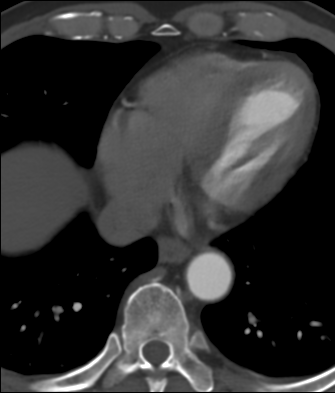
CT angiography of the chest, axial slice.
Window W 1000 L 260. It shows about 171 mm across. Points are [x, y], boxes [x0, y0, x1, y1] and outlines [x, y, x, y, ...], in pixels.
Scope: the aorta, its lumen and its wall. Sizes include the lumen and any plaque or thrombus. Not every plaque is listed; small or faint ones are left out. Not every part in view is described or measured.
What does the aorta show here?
[{"segment": "descending aorta", "location": "[187, 253, 231, 299]", "finding": "no aneurysm, dissection or stenosis", "size": "diameter about 24 mm", "lumen": "about 450 HU"}]